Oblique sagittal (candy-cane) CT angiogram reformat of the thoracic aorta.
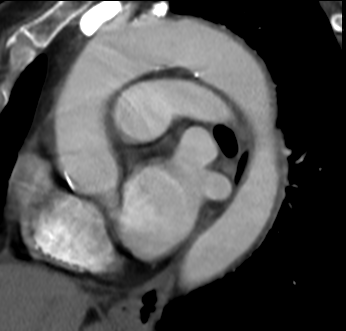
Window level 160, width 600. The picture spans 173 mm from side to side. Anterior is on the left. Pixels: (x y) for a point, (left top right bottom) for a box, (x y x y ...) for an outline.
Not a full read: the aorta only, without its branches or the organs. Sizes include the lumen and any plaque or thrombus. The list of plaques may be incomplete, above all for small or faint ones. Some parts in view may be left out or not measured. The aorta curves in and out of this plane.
Findings:
Aorta from the ascending part to the descending thoracic part (55 5 277 283): not aneurysmal, dissected or narrowed, up to about 31 mm wide on this picture. Non-calcified plaque or thrombus: (262 65); (272 96). Wall calcification: (164 8); (197 74).
IMPRESSION
No aneurysm, dissection or stenosis here. Atherosclerosis, with calcified plaque and non-calcified plaque or thrombus.